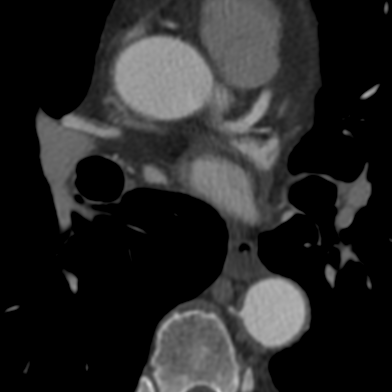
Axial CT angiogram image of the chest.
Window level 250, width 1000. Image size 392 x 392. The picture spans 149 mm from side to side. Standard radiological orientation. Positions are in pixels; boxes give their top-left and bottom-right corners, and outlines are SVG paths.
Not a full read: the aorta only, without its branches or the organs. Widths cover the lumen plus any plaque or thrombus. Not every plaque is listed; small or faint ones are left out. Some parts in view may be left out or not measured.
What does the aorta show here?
Proximal ascending aorta: outline M145 40L178 41L191 48L202 61L211 77V84L197 107L179 116H159L139 109L122 95L116 80L118 63L130 47Z
- finding: single lumen, without aneurysm or stenosis
- size: diameter about 32 mm
Descending thoracic aorta: outline M265 280L287 282L299 292L303 302L301 325L284 343L276 346L253 343L238 323L240 303L255 285Z
- finding: no aneurysm, dissection or stenosis
- size: diameter about 25 mm